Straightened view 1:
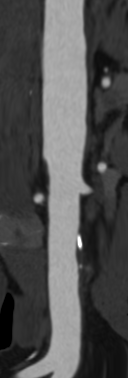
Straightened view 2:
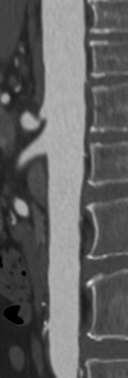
CT angiogram: the aorta straightened along its center line, two perpendicular views.
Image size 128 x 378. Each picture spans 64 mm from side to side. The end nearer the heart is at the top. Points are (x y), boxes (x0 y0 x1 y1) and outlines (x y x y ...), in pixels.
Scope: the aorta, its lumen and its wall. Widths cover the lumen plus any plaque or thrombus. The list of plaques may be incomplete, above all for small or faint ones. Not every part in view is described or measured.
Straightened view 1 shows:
Aorta from the diaphragm to the abdominal part: outline (44 0 84 0 87 111 81 173 88 187 78 199 81 248 76 257 81 259 82 267 81 343 78 366 71 377 51 377 33 364 47 353 52 327 47 281 49 175 41 111)
- finding: not aneurysmal, dissected or narrowed
- size: up to about 22 mm wide on this picture
- calcified plaque: (79 243)
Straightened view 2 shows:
Aorta from the diaphragm to the abdominal part: outline (41 0 84 0 86 112 78 223 81 263 77 377 56 377 48 350 49 174 47 158 40 152 44 149 43 128 46 124 41 114 44 98)
- finding: no aneurysm, dissection or stenosis
- size: greatest width here about 22 mm
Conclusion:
No aneurysm, dissection or stenosis here. Atherosclerosis, with aortic wall calcification.